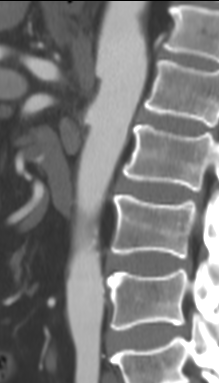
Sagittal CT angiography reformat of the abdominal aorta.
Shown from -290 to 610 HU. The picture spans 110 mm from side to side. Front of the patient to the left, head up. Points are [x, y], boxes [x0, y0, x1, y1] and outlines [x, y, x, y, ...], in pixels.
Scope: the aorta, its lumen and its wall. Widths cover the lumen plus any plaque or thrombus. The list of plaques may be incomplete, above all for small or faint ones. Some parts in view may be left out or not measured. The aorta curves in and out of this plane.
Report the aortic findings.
Aorta from the descending thoracic part to the abdominal part outline [110, 1, 145, 1, 146, 72, 122, 148, 94, 213, 99, 217, 98, 264, 104, 290, 99, 341, 75, 342, 63, 270, 76, 229, 75, 216, 84, 213, 78, 205, 78, 178, 90, 131, 90, 106, 100, 90, 97, 54]: not aneurysmal, dissected or narrowed, up to about 25 mm wide on this picture. Non-calcified wall material: outline [144, 8, 147, 14, 145, 18, 146, 36, 141, 34, 138, 19], about 60 HU.